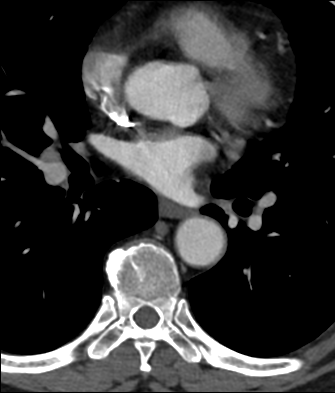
CT angiography of the chest, axial slice.
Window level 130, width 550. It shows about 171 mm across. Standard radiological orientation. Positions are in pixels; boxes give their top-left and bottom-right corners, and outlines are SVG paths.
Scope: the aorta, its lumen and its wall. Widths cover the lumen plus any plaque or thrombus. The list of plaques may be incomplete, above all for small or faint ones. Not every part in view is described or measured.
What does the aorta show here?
Descending thoracic aorta: outline M193 217L212 221L222 232V248L208 264H190L179 253L178 229L187 219Z
- finding: single lumen, without aneurysm or stenosis
- size: 25 x 24 mm
- patent lumen: about 220 HU